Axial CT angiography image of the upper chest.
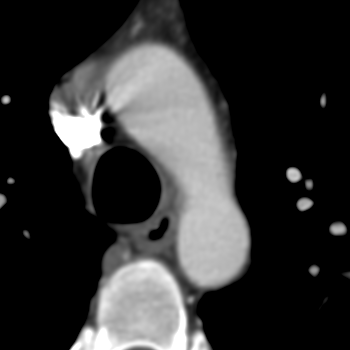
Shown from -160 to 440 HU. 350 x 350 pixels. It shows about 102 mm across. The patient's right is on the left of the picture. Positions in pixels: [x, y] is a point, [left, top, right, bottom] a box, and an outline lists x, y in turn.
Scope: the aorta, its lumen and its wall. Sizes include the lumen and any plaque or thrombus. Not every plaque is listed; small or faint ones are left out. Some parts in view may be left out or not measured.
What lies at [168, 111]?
Lumen of the aortic arch.
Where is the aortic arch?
Outline [141, 46, 164, 46, 175, 53, 197, 79, 213, 116, 229, 190, 247, 233, 245, 259, 224, 282, 198, 284, 186, 275, 177, 250, 184, 192, 165, 164, 131, 135, 108, 105, 108, 72, 123, 55].
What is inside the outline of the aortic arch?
Lumen: near 280 HU.
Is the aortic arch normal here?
Normal.
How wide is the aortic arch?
Cut lengthwise, about 24 mm wide.